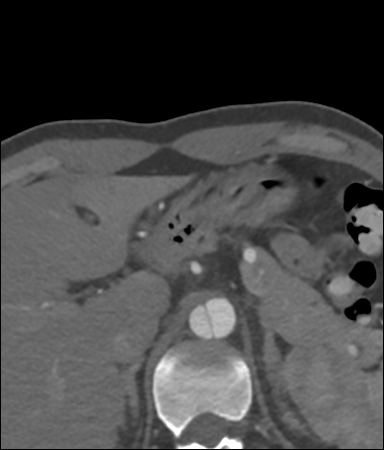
Transverse CT angiography image through the aorta.
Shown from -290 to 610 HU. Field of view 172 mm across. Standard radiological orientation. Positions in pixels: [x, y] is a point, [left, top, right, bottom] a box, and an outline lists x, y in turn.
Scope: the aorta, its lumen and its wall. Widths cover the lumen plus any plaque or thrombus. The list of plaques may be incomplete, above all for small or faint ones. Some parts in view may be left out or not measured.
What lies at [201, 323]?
False lumen of the aorta.
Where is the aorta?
Outline [213, 299, 224, 299, 231, 306, 234, 315, 233, 326, 223, 336, 198, 335, 191, 326, 191, 313, 198, 306].
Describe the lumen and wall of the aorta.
True lumen: outline [213, 299, 224, 299, 233, 309, 233, 326, 223, 336, 216, 332, 207, 309, 206, 303], along the left wall, about 350 HU. False lumen: outline [198, 306, 206, 307, 215, 335, 198, 335, 192, 329, 191, 313], on the right side, near 320 HU.
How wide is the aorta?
Measuring 21 by 17 mm.
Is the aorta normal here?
Dissection, with two lumens.